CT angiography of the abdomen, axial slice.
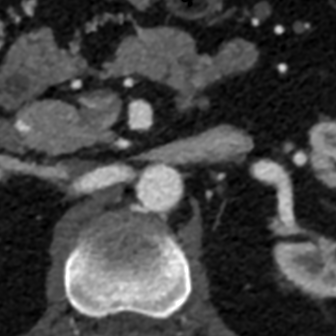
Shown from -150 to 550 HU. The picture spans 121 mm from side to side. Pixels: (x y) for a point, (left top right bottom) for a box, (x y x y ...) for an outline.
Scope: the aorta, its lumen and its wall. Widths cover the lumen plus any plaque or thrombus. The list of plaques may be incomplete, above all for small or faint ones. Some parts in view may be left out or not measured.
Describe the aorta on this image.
Abdominal aorta outline (156 165 165 165 180 176 180 196 167 210 146 210 137 196 137 178 148 167): unremarkable, 17 x 16 mm. Contrast-filled lumen: near 370 HU.